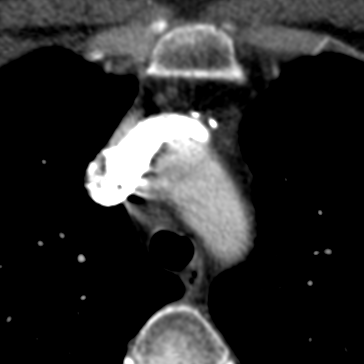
CT angiogram of the upper chest, axial slice.
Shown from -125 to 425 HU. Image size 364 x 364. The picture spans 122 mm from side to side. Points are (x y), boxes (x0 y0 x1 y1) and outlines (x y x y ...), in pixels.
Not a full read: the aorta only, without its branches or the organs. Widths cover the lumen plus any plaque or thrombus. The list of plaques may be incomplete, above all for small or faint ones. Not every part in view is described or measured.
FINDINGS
Aortic arch (158 137 245 256): single lumen, without aneurysm or stenosis, cut lengthwise, about 20 mm wide. Contrast-filled lumen: near 250 HU.
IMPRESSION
No aneurysm, dissection or stenosis here.